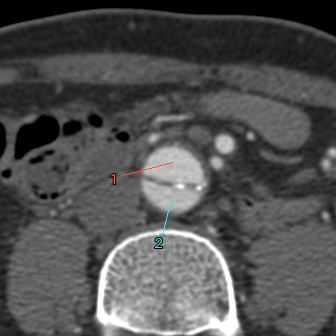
Axial CT angiogram image of the abdomen.
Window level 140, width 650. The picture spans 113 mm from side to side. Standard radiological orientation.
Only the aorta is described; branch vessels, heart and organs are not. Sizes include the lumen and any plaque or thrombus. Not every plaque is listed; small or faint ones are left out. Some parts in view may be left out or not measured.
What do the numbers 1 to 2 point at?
1. True lumen of the abdominal aorta.
2. False lumen of the abdominal aorta.
Dissection of the abdominal aorta.